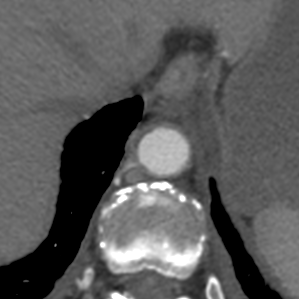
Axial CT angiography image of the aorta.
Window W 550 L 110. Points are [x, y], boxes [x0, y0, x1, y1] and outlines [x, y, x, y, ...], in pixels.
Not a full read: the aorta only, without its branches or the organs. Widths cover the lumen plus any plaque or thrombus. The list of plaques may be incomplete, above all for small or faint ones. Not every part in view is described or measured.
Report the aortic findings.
Aorta [133, 121, 189, 178]: no aneurysm, dissection or stenosis. Contrast-filled lumen: outline [161, 128, 174, 130, 187, 145, 185, 161, 170, 173, 152, 171, 140, 160, 140, 143]. Non-calcified plaque or thrombus: outline [154, 121, 168, 121, 173, 127, 161, 127, 147, 134, 139, 142, 139, 156, 135, 158, 133, 143, 137, 134], on the right anterior side, about 50 HU.